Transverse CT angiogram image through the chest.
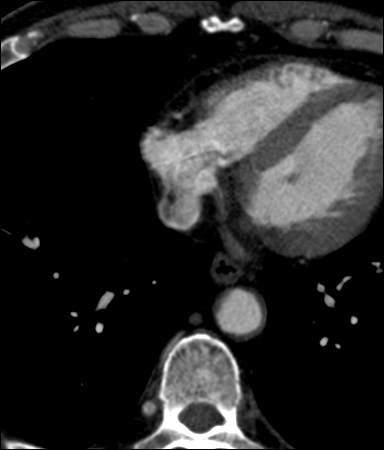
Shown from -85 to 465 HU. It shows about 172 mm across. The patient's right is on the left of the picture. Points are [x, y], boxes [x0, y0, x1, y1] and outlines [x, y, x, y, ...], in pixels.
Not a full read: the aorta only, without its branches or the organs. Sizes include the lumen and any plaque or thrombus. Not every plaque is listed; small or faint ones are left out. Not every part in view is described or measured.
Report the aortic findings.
Descending thoracic aorta [216, 287, 263, 336]: no aneurysm, dissection or stenosis, about 22 mm across. Patent lumen: [240, 313], near 250 HU. Non-calcified plaque or thrombus: outline [229, 287, 234, 287, 234, 290, 222, 304, 221, 311, 216, 313, 218, 298], along the right anterior wall; outline [242, 287, 251, 288, 261, 298, 263, 308, 260, 308, 255, 299, 243, 291], on the left anterior side.